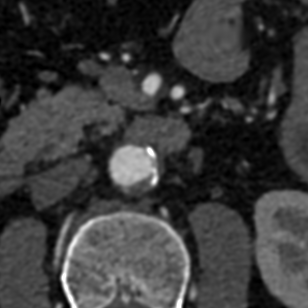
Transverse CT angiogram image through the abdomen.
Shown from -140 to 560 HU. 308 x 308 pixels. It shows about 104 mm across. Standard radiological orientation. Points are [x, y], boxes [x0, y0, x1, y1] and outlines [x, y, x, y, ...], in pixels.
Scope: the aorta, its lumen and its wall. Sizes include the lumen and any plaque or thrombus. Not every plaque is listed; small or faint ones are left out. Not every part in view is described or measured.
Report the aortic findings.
[{"segment": "abdominal aorta", "location": "[110, 145, 163, 196]", "finding": "not aneurysmal, dissected or narrowed", "size": "18 x 18 mm", "lumen": "outline [127, 145, 142, 147, 145, 154, 153, 155, 154, 159, 147, 176, 131, 184, 122, 184, 114, 180, 110, 160], along the right anterior wall", "non-calcified plaque or thrombus": "[139, 188], along the posterior wall, near 60 HU", "wall calcification": "[150, 151], along the left anterior wall"}]